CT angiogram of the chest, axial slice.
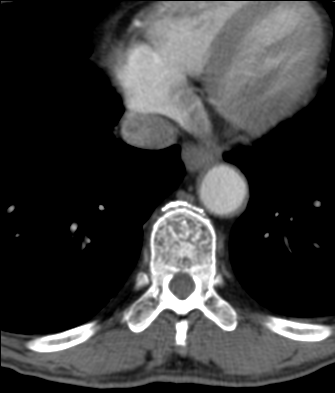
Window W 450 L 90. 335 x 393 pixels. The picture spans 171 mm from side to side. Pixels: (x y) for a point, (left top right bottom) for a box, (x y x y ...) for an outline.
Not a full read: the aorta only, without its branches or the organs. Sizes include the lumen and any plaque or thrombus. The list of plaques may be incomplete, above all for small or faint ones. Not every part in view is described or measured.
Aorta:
Descending thoracic aorta outline (215 166 228 166 243 180 245 185 245 193 240 205 228 213 211 211 200 198 200 188 204 177): not aneurysmal, dissected or narrowed, 25 x 23 mm.
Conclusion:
No aneurysm, dissection or stenosis here.